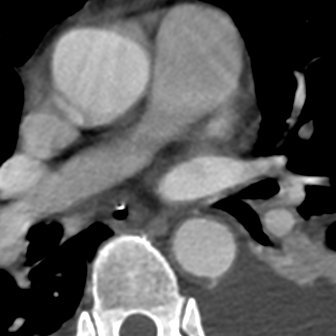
Transverse CT angiogram image through the chest.
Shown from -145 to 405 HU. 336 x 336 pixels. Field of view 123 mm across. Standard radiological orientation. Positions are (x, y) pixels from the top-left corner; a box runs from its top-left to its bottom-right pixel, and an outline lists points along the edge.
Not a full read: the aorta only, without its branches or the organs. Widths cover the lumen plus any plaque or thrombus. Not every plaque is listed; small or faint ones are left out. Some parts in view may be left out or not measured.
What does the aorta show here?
Ascending aorta (53, 29)-(149, 123): slightly wide (borderline), with no dissection or stenosis, 37 x 35 mm. Patent lumen: near 250 HU.
Descending aorta (173, 219)-(235, 277): not aneurysmal, dissected or narrowed, about 22 mm across. Patent lumen: about 230 HU.